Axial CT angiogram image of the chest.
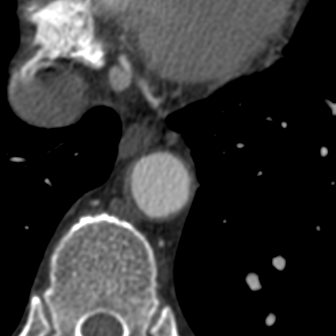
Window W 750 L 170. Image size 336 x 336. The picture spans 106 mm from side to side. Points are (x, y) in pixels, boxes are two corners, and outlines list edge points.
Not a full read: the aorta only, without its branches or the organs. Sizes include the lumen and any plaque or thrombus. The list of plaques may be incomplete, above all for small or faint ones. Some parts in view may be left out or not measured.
Findings:
Descending aorta (133, 155)-(187, 215): not aneurysmal, dissected or narrowed, 20 x 17 mm.
Impression:
No aneurysm, dissection or stenosis here.